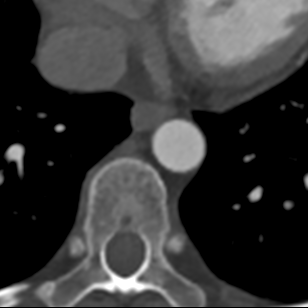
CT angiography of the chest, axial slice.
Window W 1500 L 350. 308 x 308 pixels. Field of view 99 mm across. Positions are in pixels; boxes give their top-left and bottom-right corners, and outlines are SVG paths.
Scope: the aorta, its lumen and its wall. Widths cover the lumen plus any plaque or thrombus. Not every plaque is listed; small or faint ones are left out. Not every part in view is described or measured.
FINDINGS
Descending aorta x1=154 y1=120 x2=203 y2=171: unremarkable, diameter about 17 mm. Patent lumen: about 580 HU.
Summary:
Normal aorta here.